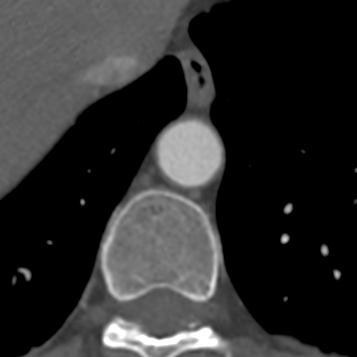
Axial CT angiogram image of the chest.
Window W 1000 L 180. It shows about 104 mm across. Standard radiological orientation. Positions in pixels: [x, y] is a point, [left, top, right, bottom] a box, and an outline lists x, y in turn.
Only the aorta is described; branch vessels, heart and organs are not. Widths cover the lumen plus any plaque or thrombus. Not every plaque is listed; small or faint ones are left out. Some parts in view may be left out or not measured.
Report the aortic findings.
Descending thoracic aorta: [154, 120, 220, 186]
- finding: not aneurysmal, dissected or narrowed
- size: about 19 mm across